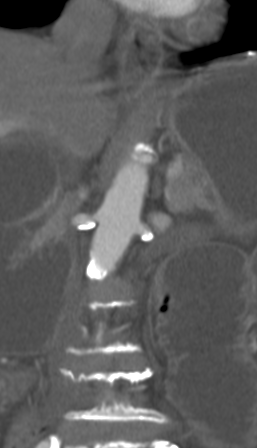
Coronal CT angiogram reformat of the abdominal aorta.
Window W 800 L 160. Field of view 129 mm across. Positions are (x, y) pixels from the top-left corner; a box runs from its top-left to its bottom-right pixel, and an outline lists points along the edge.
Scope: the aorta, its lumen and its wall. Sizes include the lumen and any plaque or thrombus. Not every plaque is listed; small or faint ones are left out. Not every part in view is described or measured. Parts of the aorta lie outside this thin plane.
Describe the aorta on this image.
Abdominal aorta outline (137, 144) (146, 144) (155, 154) (144, 166) (145, 184) (152, 191) (141, 196) (137, 217) (148, 231) (131, 241) (108, 284) (93, 284) (86, 273) (91, 221) (113, 182) (108, 177) (111, 170) (127, 163): no aneurysm, dissection or stenosis, up to about 23 mm wide on this picture. Lumen: outline (136, 151) (142, 151) (144, 154) (148, 152) (152, 158) (150, 162) (144, 164) (147, 179) (137, 217) (145, 230) (141, 235) (132, 234) (113, 269) (107, 271) (99, 263) (97, 251) (91, 252) (93, 239) (100, 224) (94, 219) (94, 215) (104, 203) (118, 172). Non-calcified plaque or thrombus: outline (125, 249) (127, 250) (126, 255) (120, 262) (121, 265) (115, 275) (103, 284) (102, 281) (114, 269); (113, 175). Calcified plaque: (90, 269); (91, 225); (143, 235); (146, 148).